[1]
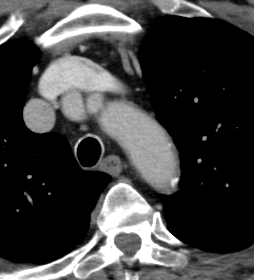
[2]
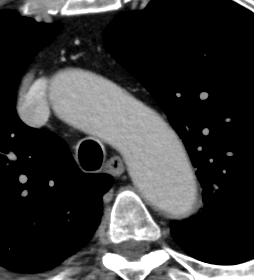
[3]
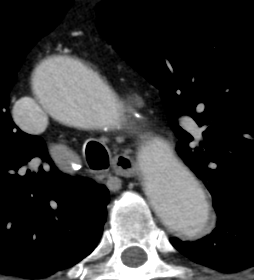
CT of the aorta, axial stack going downward.
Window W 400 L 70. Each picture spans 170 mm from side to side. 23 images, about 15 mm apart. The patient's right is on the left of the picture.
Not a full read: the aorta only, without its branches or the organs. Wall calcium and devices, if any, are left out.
Images 1 to 3: ascending aorta, aortic arch and descending aorta.
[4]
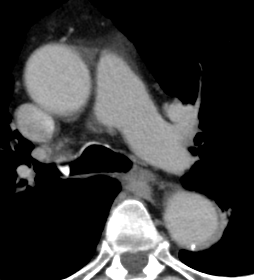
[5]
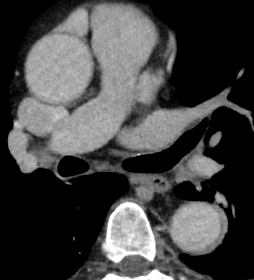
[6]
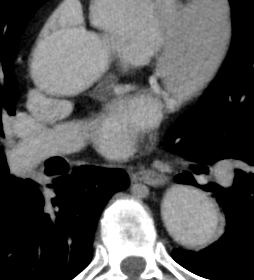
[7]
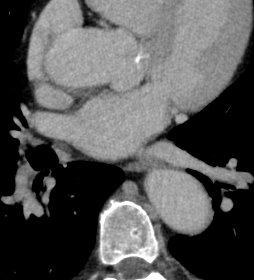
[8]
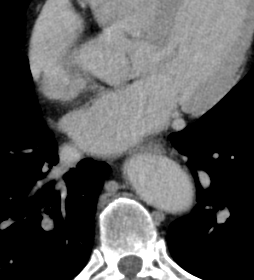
Images 4-8 pass through the ascending aorta and descending aorta.
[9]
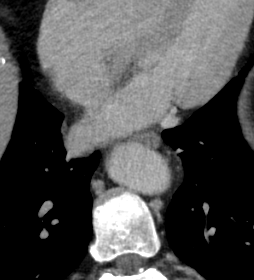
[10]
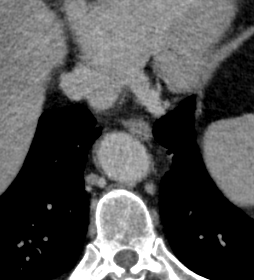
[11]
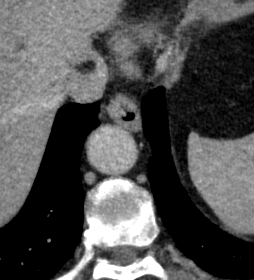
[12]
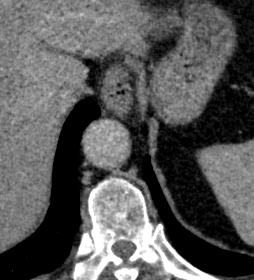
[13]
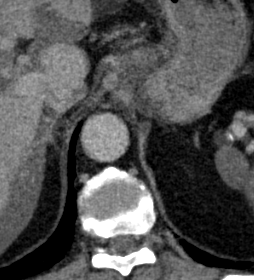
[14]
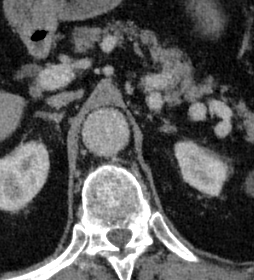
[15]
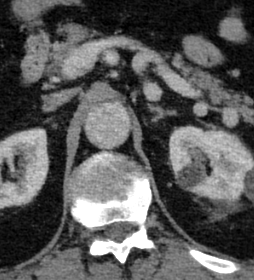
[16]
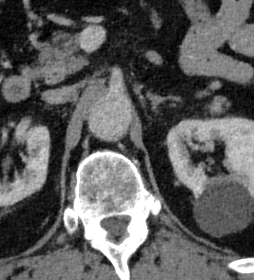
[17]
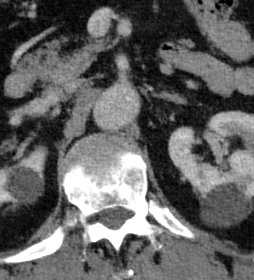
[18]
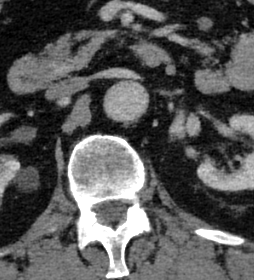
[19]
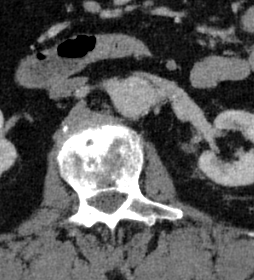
Images 17 to 19: abdominal aorta.
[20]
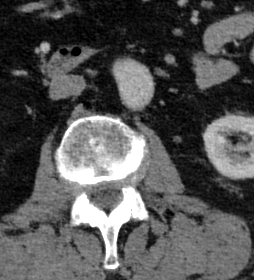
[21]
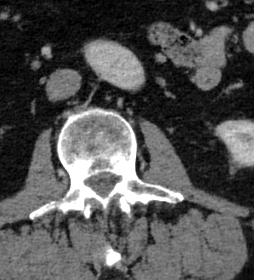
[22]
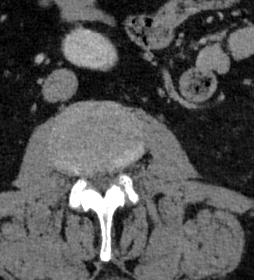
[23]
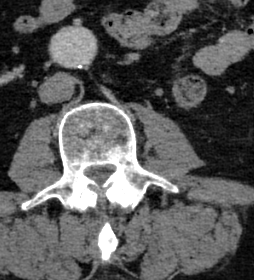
Images 20 to 23: abdominal aorta and aortic bifurcation.
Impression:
Venous phase. The aortic blood measures about 130 HU. No significant aortic disease.